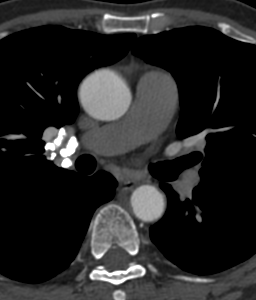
Transverse CT angiogram image through the chest.
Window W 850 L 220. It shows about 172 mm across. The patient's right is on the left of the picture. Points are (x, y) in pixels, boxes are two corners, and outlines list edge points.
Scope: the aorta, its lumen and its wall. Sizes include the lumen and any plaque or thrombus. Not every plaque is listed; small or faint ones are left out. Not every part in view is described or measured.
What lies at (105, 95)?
Patent lumen of the ascending aorta.
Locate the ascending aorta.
(79, 69)-(130, 120).
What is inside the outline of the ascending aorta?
Patent lumen: near 330 HU.
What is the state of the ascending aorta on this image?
No aneurysm, dissection or stenosis.
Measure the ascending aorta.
About 34 mm across.
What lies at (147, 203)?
Patent lumen of the descending aorta.
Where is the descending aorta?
(131, 185)-(163, 220).
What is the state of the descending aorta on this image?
Single lumen, without aneurysm or stenosis.
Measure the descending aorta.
Diameter about 23 mm.
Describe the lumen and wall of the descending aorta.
Patent lumen: near 360 HU.